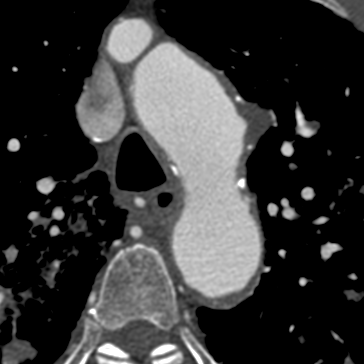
Axial CT angiography image of the upper chest.
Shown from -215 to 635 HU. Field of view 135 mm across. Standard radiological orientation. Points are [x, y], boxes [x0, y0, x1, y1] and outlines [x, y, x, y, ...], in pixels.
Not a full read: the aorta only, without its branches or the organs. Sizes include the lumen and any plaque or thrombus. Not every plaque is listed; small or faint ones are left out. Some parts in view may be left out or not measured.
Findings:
Aortic arch outline [130, 19, 150, 26, 153, 46, 175, 44, 239, 99, 244, 133, 235, 175, 246, 182, 260, 254, 255, 272, 238, 291, 206, 296, 184, 280, 176, 264, 173, 229, 184, 209, 184, 186, 126, 92, 135, 65, 110, 54]: no dissection or stenosis seen; the true width is hard to judge on this cut, cut lengthwise, about 32 mm wide. Patent lumen: about 410 HU. Wall calcification: [174, 169]; [238, 98]; [241, 182].
IMPRESSION
No dissection or stenosis here. Aortic wall calcification.